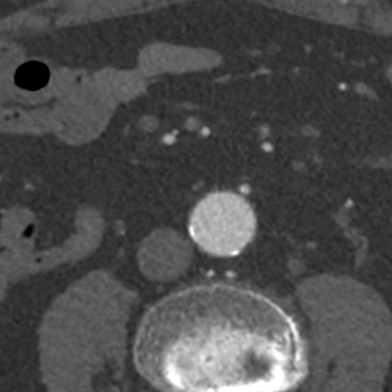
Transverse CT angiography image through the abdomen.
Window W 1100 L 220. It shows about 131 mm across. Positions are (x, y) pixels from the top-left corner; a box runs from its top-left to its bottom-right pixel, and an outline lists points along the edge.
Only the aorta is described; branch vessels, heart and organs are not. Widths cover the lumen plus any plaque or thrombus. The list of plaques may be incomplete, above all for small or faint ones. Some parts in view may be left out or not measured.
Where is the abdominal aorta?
(187, 193)-(254, 256).
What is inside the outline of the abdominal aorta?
Patent lumen: near 420 HU. Wall calcification: (192, 232), on the right side; (235, 252), on the left posterior side.
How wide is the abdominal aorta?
Measuring 22 by 21 mm.
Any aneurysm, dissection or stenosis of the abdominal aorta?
Single lumen, without aneurysm or stenosis.